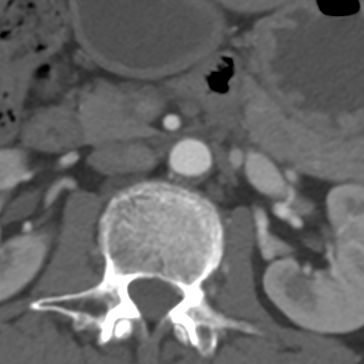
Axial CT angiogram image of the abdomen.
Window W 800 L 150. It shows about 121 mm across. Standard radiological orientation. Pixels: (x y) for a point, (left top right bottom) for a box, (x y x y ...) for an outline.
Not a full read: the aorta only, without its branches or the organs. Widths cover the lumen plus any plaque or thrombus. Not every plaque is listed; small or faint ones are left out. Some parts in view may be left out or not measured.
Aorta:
Abdominal aorta outline (180 142 199 142 207 150 209 173 201 181 184 181 172 167 172 152): not aneurysmal, dissected or narrowed, about 14 mm across. Contrast-filled lumen: outline (180 142 199 142 209 154 209 165 199 173 176 171 172 167 172 152).
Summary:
No aneurysm, dissection or stenosis here.